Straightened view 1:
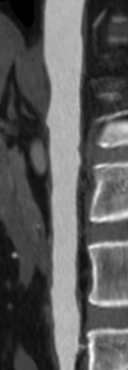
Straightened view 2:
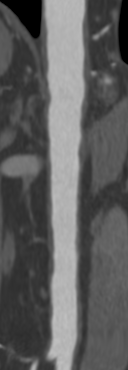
CT angiography: the aorta straightened along its center line, two perpendicular views.
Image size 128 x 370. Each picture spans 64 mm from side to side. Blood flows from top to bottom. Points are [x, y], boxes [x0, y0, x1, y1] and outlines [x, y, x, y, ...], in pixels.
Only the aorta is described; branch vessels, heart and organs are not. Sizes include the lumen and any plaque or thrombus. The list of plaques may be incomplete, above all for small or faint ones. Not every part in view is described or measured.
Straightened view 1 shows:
Aorta from the descending thoracic part to the abdominal part outline [46, 0, 84, 0, 81, 15, 86, 17, 87, 41, 82, 45, 79, 83, 78, 148, 81, 160, 75, 192, 75, 295, 82, 313, 83, 348, 76, 355, 74, 369, 54, 369, 49, 349, 53, 227, 50, 137, 45, 120, 51, 88, 43, 47, 38, 45]: single lumen, without aneurysm or stenosis, greatest width here about 22 mm. Non-calcified plaque or thrombus: [51, 325]; [53, 352]; [84, 34].
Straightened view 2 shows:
Aorta from the descending thoracic part to the abdominal part outline [44, 0, 85, 0, 84, 19, 88, 23, 90, 39, 83, 45, 85, 89, 78, 149, 76, 303, 81, 305, 82, 324, 76, 369, 54, 369, 53, 363, 44, 357, 49, 309, 52, 307, 54, 251, 47, 117, 50, 101, 48, 57, 46, 46, 39, 40, 45, 18]: no aneurysm, dissection or stenosis, greatest width here about 23 mm. Non-calcified plaque or thrombus: [79, 321]; [86, 31].
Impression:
No aneurysm, dissection or stenosis here. Atherosclerosis, with non-calcified plaque or thrombus.